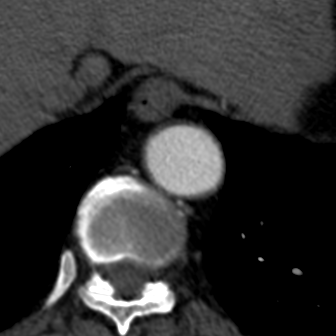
Transverse CT angiography image through the chest.
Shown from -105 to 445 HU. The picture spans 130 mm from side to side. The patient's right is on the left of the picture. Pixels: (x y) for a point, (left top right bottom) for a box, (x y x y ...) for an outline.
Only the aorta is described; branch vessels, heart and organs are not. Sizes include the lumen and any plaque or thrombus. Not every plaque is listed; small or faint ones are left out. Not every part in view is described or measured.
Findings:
Descending aorta (146 125 221 195): single lumen, without aneurysm or stenosis, about 29 mm across.
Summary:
No aneurysm, dissection or stenosis here.